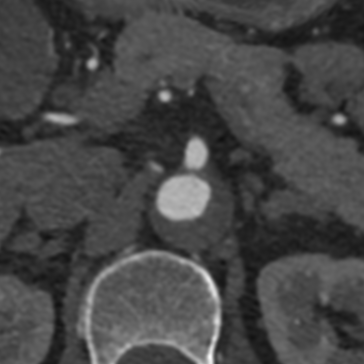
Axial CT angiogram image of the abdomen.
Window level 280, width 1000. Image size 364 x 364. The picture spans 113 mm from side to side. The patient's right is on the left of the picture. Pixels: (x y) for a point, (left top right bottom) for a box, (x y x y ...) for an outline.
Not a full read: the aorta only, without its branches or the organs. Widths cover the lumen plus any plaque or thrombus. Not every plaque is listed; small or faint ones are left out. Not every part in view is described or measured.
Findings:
Abdominal aorta (152 168 233 245): dissection, with two lumens, 25 x 23 mm. True lumen: outline (190 170 209 184 207 206 194 219 172 222 156 208 156 193 166 179), on the right anterior side, about 460 HU. False lumen: (212 223), along the left posterior wall, about 50 HU.
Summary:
Dissection of the abdominal aorta.